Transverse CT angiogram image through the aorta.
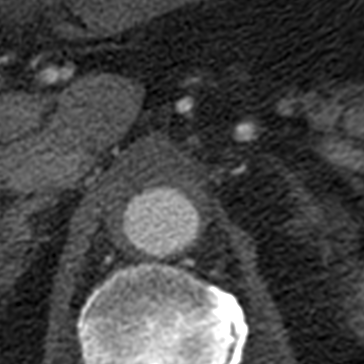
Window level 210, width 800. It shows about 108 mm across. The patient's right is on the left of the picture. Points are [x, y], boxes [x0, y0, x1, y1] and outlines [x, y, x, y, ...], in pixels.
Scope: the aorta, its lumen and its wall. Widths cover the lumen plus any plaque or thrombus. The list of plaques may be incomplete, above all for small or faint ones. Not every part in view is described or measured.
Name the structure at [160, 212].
True lumen of the aorta.
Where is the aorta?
[110, 168, 206, 262].
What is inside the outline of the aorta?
True lumen: [160, 212]. False lumen: [169, 180], on the anterior side, near 70 HU.
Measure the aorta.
30 x 27 mm.
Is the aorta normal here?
Dissected, with a true and a false lumen.